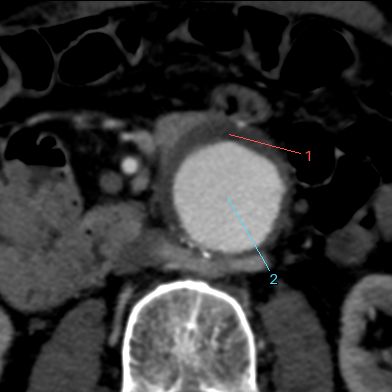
CT angiogram of the abdomen, axial slice.
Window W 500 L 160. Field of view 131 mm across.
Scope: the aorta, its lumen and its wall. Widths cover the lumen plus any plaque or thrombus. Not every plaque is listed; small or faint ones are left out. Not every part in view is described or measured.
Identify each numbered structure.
1. Non-calcified plaque or thrombus in the abdominal aorta.
2. Contrast-filled lumen of the abdominal aorta.
Aneurysm of the abdominal aorta. Non-calcified plaque or thrombus.